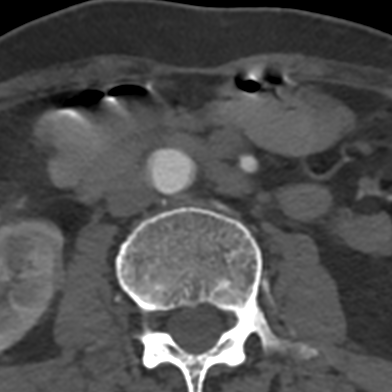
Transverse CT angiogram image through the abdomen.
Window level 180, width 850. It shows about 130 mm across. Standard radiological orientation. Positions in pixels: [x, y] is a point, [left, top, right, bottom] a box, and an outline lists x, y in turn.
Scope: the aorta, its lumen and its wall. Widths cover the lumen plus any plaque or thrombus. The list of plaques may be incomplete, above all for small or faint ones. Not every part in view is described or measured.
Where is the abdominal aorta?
[152, 149, 191, 192].
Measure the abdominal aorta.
Diameter about 14 mm.
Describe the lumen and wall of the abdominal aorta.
Lumen: near 320 HU.
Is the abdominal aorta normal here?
No aneurysm, dissection or stenosis.